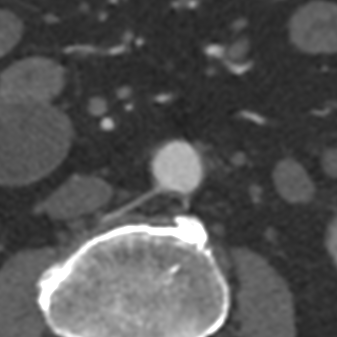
CT angiography of the abdomen, axial slice.
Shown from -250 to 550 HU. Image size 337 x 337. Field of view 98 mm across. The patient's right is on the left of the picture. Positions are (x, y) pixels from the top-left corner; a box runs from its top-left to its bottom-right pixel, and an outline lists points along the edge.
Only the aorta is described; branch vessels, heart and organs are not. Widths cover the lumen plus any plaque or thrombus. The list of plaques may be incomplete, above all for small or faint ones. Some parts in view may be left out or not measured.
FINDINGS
Abdominal aorta (155, 143)-(198, 188): single lumen, without aneurysm or stenosis, measuring 14 by 13 mm. Lumen: near 300 HU.
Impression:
No aneurysm, dissection or stenosis here.